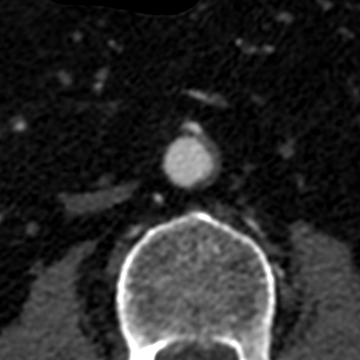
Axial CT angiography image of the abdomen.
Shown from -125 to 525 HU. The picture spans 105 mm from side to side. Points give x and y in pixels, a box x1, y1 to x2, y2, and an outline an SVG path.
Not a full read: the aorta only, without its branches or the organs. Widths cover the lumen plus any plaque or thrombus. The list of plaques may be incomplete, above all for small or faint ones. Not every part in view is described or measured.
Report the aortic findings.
Abdominal aorta: x1=165 y1=135 x2=217 y2=187
- finding: no aneurysm, dissection or stenosis
- size: measuring 16 by 15 mm
- lumen: (x=187, y=161)
- non-calcified plaque or thrombus: outline M199 136L205 137L217 152V170L204 185L192 187L191 183L211 168L209 154L197 143Z, on the left side, about 80 HU